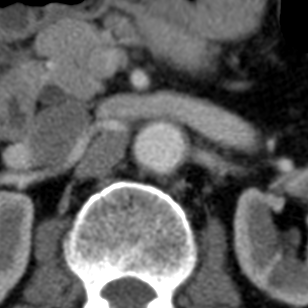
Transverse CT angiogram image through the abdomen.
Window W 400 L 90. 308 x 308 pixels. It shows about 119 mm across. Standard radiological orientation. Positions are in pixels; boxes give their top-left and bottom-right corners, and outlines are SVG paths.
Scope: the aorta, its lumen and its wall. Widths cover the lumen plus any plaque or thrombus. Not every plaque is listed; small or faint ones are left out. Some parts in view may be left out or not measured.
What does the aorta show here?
Abdominal aorta: x1=136 y1=123 x2=182 y2=172
- finding: not aneurysmal, dissected or narrowed
- size: measuring 19 by 18 mm